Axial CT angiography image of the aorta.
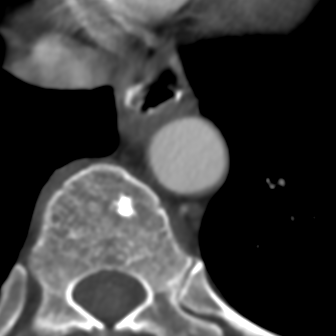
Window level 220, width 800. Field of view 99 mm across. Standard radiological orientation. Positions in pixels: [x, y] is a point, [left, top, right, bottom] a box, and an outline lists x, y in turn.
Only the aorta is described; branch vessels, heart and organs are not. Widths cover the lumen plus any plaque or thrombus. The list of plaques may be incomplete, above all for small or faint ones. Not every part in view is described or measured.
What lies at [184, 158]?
Patent lumen of the aorta.
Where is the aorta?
Outline [177, 119, 201, 119, 207, 123, 217, 133, 226, 153, 226, 172, 219, 185, 199, 199, 179, 199, 167, 193, 150, 165, 152, 137].
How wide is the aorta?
Diameter about 24 mm.
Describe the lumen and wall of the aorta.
Patent lumen: about 340 HU. Non-calcified plaque or thrombus: [196, 195], on the posterior side.
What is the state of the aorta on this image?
No aneurysm, dissection or stenosis.